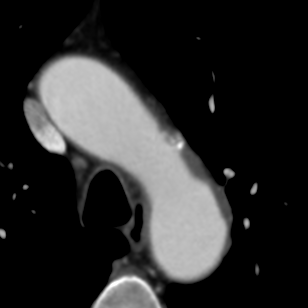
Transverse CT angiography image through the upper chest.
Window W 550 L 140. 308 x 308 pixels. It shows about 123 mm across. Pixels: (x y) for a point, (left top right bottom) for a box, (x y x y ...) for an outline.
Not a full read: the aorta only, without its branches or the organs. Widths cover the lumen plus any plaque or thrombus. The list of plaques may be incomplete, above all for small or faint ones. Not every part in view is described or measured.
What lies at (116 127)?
Contrast-filled lumen of the aortic arch.
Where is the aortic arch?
Outline (68 54 98 59 112 68 162 126 183 137 206 179 223 192 228 205 228 247 206 276 177 281 160 271 143 242 142 190 138 183 83 152 51 125 39 104 36 80 48 64).
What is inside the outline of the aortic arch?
Contrast-filled lumen: about 270 HU. Non-calcified plaque or thrombus: (146 217); outline (184 148 196 158 204 179 192 174 180 155); outline (212 187 219 188 222 192 219 197 228 205 227 221 220 212).
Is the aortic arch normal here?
Single lumen, without aneurysm or stenosis.
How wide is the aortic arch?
Seen along its length, about 34 mm in width.